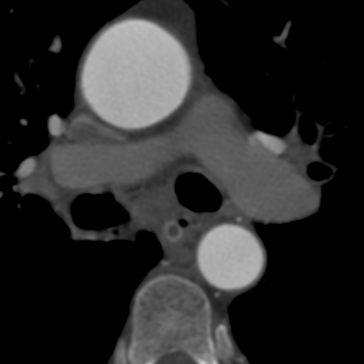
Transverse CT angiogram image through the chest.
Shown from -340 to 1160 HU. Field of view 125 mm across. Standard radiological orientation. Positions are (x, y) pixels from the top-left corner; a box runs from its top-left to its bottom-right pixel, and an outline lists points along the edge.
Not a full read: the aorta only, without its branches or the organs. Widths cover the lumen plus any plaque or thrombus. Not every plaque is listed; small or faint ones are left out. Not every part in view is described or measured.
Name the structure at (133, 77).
Patent lumen of the ascending aorta.
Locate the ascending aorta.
(81, 19)-(192, 129).
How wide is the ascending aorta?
Measuring 38 by 37 mm.
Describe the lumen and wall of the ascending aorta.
Patent lumen: near 660 HU.
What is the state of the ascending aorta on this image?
Borderline in width, below aneurysm size; no dissection or stenosis.
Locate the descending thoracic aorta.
(196, 223)-(264, 289).
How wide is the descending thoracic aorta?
Diameter about 23 mm.
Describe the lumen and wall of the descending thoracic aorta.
Patent lumen: about 670 HU.
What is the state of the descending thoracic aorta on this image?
Not aneurysmal, dissected or narrowed.